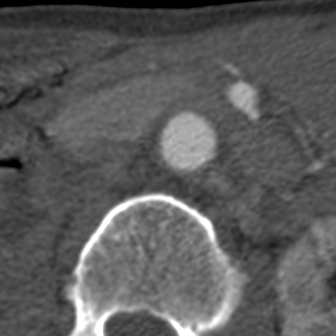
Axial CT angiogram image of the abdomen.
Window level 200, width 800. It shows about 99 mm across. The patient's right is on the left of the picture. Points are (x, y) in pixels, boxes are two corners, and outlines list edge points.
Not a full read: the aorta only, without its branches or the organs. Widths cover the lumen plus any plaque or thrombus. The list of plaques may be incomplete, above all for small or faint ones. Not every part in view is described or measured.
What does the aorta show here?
Abdominal aorta outline (181, 106) (206, 110) (219, 122) (223, 133) (219, 158) (196, 175) (171, 171) (154, 147) (159, 122): no aneurysm, dissection or stenosis, diameter about 21 mm. Lumen: outline (182, 113) (200, 117) (214, 138) (212, 156) (206, 160) (202, 157) (195, 168) (173, 166) (163, 156) (163, 132) (170, 120), near 330 HU. Non-calcified wall material: (205, 166), on the posterior side; (214, 126), along the left anterior wall.